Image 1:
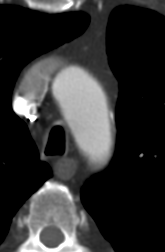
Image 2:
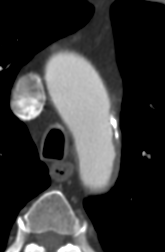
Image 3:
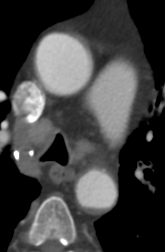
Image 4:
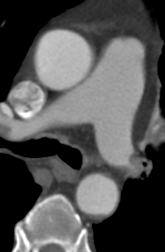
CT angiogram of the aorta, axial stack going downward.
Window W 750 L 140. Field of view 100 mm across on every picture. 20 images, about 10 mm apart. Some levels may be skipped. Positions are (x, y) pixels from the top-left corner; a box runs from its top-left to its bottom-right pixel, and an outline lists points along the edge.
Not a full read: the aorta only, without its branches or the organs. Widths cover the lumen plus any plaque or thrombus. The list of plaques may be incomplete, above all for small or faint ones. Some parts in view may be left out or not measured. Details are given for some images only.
Image 3. Ascending aorta outline (53, 34) (66, 35) (78, 41) (88, 57) (88, 78) (76, 90) (66, 93) (51, 91) (40, 76) (37, 66) (38, 48) (45, 37): not aneurysmal, dissected or narrowed, about 34 mm across. Descending thoracic aorta outline (97, 170) (102, 170) (110, 179) (115, 189) (115, 196) (111, 205) (104, 212) (90, 213) (80, 203) (78, 184) (86, 174): no aneurysm, dissection or stenosis, 27 x 23 mm. Non-calcified wall material: (95, 210), on the posterior side.
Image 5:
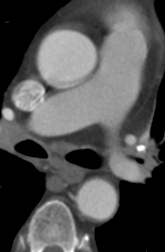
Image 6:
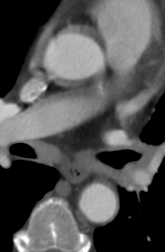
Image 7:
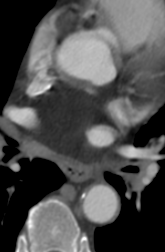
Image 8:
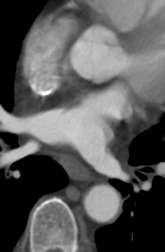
Image 7. Descending thoracic aorta outline (91, 186) (105, 186) (114, 195) (115, 208) (112, 215) (106, 220) (93, 220) (82, 210) (81, 196): single lumen, without aneurysm or stenosis, diameter about 22 mm.
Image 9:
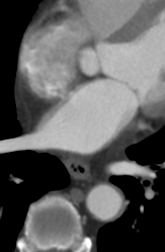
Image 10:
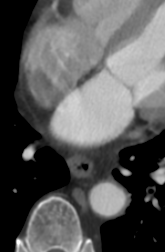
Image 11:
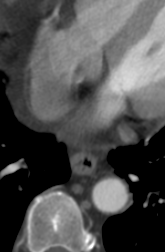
Image 10. Descending thoracic aorta outline (100, 184) (111, 184) (123, 193) (123, 204) (112, 214) (100, 213) (92, 205) (91, 194): single lumen, without aneurysm or stenosis, about 20 mm across.
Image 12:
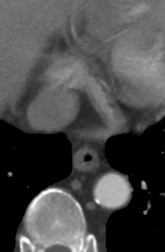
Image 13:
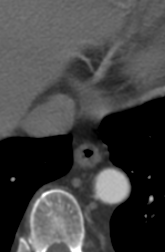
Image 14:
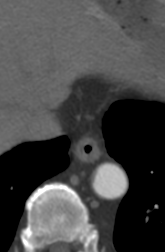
Image 12. Descending thoracic aorta outline (108, 175) (119, 176) (128, 189) (126, 198) (119, 205) (105, 205) (95, 201) (95, 190) (100, 181): not aneurysmal, dissected or narrowed, 21 x 19 mm. Wall calcification: (98, 201), along the right posterior wall.
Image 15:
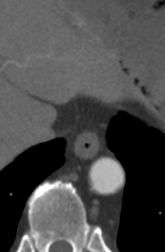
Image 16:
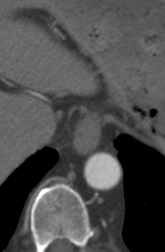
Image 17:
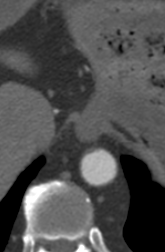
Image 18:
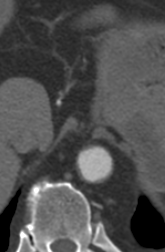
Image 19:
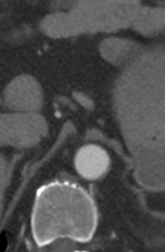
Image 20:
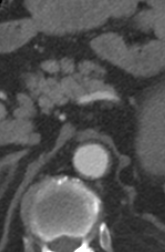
Image 17. Descending thoracic aorta outline (90, 149) (99, 149) (113, 160) (114, 172) (110, 179) (94, 183) (84, 176) (82, 159) (84, 153): no aneurysm, dissection or stenosis, about 21 mm across. Non-calcified wall material: (91, 151), on the right anterior side.
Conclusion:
No aneurysm, dissection or stenosis on these images. Atherosclerosis, with calcified and non-calcified wall material.